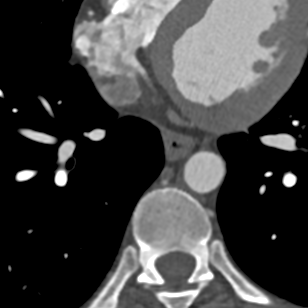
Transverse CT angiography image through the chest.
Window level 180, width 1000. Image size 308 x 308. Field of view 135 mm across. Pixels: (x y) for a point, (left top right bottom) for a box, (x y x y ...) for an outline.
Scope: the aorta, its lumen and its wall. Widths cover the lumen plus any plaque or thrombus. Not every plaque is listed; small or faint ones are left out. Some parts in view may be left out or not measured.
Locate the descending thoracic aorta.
(185 153 222 191).
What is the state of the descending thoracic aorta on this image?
Normal.
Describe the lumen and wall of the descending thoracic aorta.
Contrast-filled lumen: about 370 HU.
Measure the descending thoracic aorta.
Measuring 17 by 16 mm.